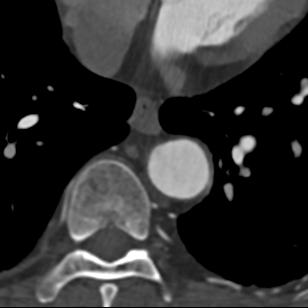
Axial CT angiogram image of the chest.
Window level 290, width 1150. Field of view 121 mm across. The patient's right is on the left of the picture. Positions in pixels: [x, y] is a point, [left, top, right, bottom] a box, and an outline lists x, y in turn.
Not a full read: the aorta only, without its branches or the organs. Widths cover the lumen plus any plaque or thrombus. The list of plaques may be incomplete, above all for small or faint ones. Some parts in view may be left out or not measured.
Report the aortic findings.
Descending aorta: [149, 140, 208, 198]
- finding: no aneurysm, dissection or stenosis
- size: diameter about 23 mm